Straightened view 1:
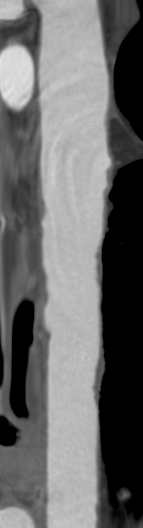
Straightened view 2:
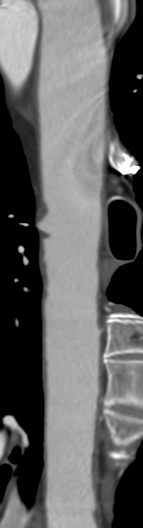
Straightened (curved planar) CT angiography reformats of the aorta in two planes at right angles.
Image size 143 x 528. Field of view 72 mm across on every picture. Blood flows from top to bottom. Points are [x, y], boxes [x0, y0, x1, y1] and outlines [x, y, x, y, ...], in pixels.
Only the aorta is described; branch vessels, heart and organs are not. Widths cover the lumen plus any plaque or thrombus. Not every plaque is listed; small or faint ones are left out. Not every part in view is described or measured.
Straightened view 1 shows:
[{"segment": "aorta from the ascending part to the descending thoracic part", "location": "outline [33, 0, 96, 0, 107, 75, 103, 126, 110, 164, 102, 192, 104, 227, 99, 239, 97, 349, 104, 356, 95, 414, 98, 508, 94, 527, 48, 527, 47, 523, 45, 437, 49, 419, 41, 332, 49, 298, 38, 233, 43, 14]", "finding": "single lumen, without aneurysm or stenosis", "size": "up to about 34 mm wide on this picture", "non-calcified wall material": "outline [44, 326, 50, 331, 47, 371, 43, 369, 44, 338, 41, 332]; outline [99, 355, 102, 356, 103, 361, 98, 378, 98, 397, 94, 399, 95, 393, 92, 386, 95, 381, 95, 367]; outline [97, 248, 100, 249, 102, 264, 100, 286, 97, 285, 95, 275]"}]
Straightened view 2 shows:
[{"segment": "aorta from the ascending part to the descending thoracic part", "location": "outline [39, 0, 96, 0, 107, 48, 95, 250, 101, 351, 96, 527, 49, 527, 43, 490, 48, 398, 40, 340, 47, 333, 42, 313, 48, 272, 35, 208, 44, 179]", "finding": "not aneurysmal, dissected or narrowed", "size": "greatest width here about 33 mm", "non-calcified wall material": "[41, 207]; [94, 466]"}]
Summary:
No aneurysm, dissection or stenosis here. Non-calcified plaque or thrombus.